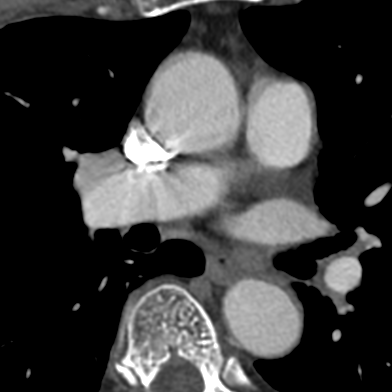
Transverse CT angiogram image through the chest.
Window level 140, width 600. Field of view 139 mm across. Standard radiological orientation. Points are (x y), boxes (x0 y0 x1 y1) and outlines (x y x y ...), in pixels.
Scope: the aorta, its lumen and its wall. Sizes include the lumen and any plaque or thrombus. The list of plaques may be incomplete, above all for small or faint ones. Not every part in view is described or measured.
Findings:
Proximal ascending aorta (148 54 238 151): no aneurysm, dissection or stenosis, about 33 mm across.
Descending thoracic aorta (224 279 299 354): not aneurysmal, dissected or narrowed, short axis about 23 mm (oblique cut).
Summary:
No aneurysm, dissection or stenosis here.